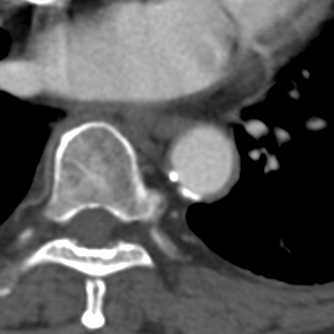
Transverse CT angiography image through the chest.
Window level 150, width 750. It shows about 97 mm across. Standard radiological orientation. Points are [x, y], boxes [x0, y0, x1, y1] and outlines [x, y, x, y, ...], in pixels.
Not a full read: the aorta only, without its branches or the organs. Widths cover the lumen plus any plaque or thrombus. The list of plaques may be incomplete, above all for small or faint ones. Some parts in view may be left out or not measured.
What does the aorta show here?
Descending aorta [167, 128, 230, 198]: single lumen, without aneurysm or stenosis, measuring 21 by 18 mm. Patent lumen: about 310 HU. Calcified plaque: [173, 176], along the right posterior wall; [186, 192], on the posterior side.